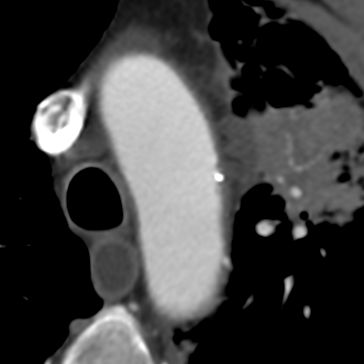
Axial CT angiography image of the upper chest.
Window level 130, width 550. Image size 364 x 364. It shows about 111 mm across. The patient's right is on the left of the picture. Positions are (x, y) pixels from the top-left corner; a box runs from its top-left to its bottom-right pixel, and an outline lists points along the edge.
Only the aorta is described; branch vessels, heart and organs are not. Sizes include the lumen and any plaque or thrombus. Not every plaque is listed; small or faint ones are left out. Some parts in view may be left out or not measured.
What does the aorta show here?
Aortic arch (101, 56)-(230, 314): single lumen, without aneurysm or stenosis, seen along its length, about 29 mm in width.